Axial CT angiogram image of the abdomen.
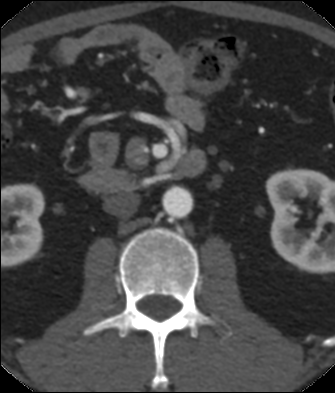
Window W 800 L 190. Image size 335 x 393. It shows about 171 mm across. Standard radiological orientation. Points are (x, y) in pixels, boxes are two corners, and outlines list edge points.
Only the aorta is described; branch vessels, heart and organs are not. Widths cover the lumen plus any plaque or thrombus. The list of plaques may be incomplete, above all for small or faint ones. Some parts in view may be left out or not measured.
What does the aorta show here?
Abdominal aorta (164, 187)-(192, 216): normal, 16 x 15 mm.